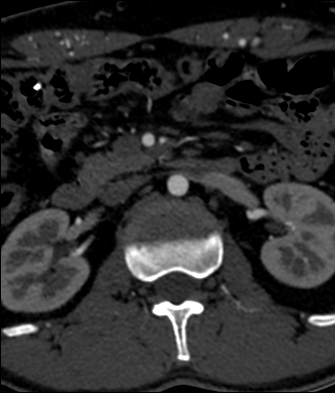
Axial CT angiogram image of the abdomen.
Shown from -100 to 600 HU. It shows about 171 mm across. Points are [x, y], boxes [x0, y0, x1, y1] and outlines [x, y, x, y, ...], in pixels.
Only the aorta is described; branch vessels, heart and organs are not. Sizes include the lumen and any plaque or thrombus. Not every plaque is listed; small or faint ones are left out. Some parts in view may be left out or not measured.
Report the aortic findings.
Abdominal aorta [169, 176, 186, 193]: not aneurysmal, dissected or narrowed, measuring 10 by 9 mm. Patent lumen: near 340 HU.